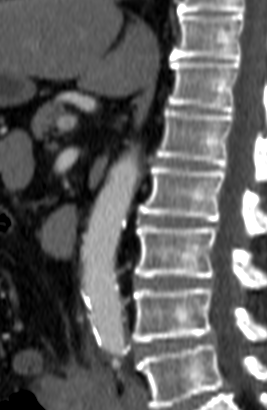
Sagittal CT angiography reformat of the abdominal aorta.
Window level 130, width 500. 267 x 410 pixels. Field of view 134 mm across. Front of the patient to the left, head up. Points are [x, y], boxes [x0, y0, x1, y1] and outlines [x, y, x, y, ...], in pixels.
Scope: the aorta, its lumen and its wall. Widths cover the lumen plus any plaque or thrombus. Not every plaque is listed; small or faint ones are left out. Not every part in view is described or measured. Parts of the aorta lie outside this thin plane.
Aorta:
Abdominal aorta outline [123, 160, 134, 162, 135, 179, 125, 225, 117, 238, 114, 266, 129, 350, 123, 357, 113, 357, 98, 345, 90, 327, 89, 309, 80, 294, 79, 252, 91, 212, 112, 179, 112, 170]: not aneurysmal, dissected or narrowed, up to about 19 mm wide on this picture. Non-calcified plaque or thrombus: [82, 265]; [82, 284]; [125, 330]. Calcified plaque: [87, 300]; [116, 287]; [123, 223].
IMPRESSION
No aneurysm, dissection or stenosis here. Atherosclerosis, with calcified and non-calcified wall material.